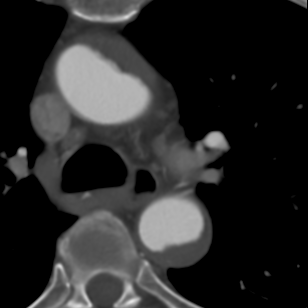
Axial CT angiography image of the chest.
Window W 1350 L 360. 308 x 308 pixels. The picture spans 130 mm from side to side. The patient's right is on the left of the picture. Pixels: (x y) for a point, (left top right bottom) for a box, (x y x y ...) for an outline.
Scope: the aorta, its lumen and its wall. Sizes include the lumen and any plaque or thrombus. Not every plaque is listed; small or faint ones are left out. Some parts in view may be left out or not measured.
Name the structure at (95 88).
Patent lumen of the ascending aorta.
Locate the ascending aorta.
(55 35 150 124).
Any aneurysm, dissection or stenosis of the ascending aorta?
Non-enhancing wall thickening beside the lumen.
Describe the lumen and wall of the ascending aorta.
Patent lumen: outline (75 44 84 44 97 51 105 59 111 60 122 73 135 76 148 87 150 100 135 118 121 123 95 123 80 117 66 103 57 85 55 67 60 54), 75% of the cross-section. Wall thickening: outline (86 35 110 35 128 44 145 62 148 83 143 83 129 72 122 72 111 59 105 58 97 50 84 43 76 43 78 38), on the left anterior side.
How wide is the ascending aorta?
Measuring 42 by 36 mm.
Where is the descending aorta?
(136 187 210 266).
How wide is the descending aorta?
Diameter about 32 mm.
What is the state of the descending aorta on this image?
Non-enhancing wall thickening beside the lumen.
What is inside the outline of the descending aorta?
Patent lumen: (171 221), 60% of the cross-section. Wall thickening: (179 255), on the left posterior side.